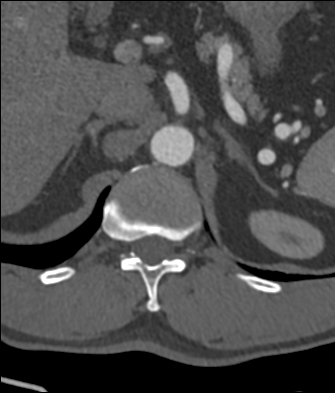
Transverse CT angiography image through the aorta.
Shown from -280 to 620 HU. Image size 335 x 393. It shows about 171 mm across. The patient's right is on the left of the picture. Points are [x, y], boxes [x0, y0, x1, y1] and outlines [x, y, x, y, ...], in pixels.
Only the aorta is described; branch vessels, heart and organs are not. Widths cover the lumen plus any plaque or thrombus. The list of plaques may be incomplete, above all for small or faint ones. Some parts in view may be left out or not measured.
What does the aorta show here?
Aorta [152, 127, 193, 165]: no aneurysm, dissection or stenosis, measuring 22 by 20 mm.